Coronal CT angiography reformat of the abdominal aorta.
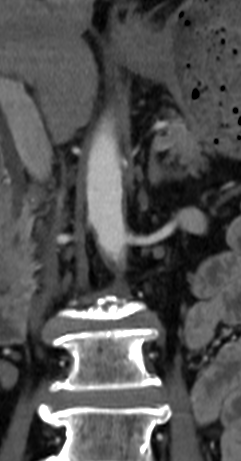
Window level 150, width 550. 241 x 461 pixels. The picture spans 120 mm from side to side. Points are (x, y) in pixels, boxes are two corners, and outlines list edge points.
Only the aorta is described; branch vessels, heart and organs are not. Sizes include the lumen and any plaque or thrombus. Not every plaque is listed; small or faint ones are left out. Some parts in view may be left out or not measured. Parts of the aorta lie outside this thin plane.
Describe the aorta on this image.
Abdominal aorta: (87, 134)-(125, 253)
- finding: no aneurysm, dissection or stenosis
- size: up to about 17 mm wide on this picture